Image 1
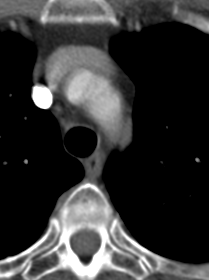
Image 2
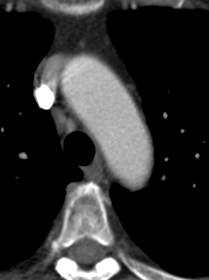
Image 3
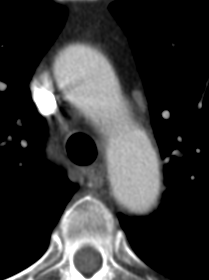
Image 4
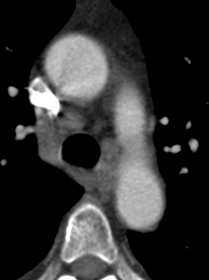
Consecutive axial CT angiogram images running from head to feet.
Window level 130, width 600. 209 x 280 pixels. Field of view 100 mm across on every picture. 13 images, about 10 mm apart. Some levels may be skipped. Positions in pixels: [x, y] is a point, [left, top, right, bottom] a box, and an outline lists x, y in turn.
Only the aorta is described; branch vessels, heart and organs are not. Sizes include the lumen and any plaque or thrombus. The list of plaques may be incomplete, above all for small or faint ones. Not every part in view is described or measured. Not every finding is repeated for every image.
Image 3. Aortic arch outline [70, 45, 84, 45, 94, 49, 111, 66, 129, 118, 146, 135, 156, 154, 159, 199, 147, 212, 125, 212, 113, 200, 111, 181, 108, 177, 105, 134, 91, 118, 64, 96, 58, 86, 53, 66, 56, 58]: not aneurysmal, dissected or narrowed, cut lengthwise, about 26 mm wide.
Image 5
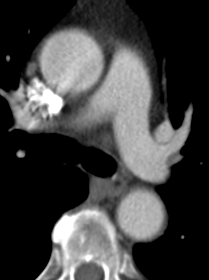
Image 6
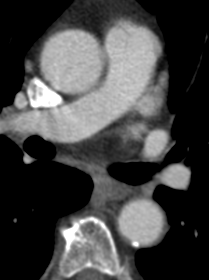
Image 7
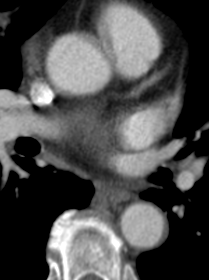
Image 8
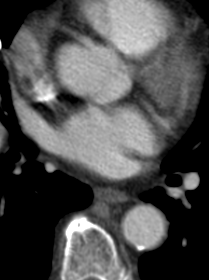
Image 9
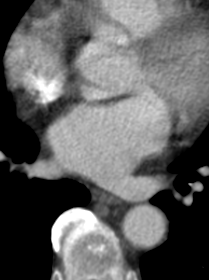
Image 9. Descending aorta [123, 204, 166, 247]: single lumen, without aneurysm or stenosis, measuring 21 by 21 mm.
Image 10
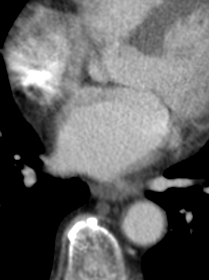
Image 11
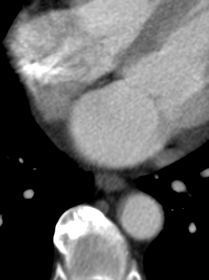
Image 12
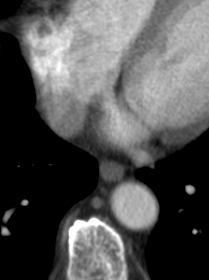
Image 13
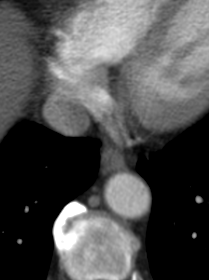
Image 10. Descending aorta [120, 200, 166, 244]: no aneurysm, dissection or stenosis, measuring 23 by 22 mm. Lumen: [143, 223].
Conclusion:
No aneurysm, dissection or stenosis on these images. Atherosclerosis, with calcified plaque and non-calcified plaque or thrombus.